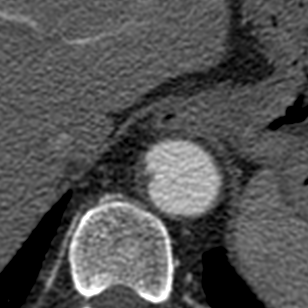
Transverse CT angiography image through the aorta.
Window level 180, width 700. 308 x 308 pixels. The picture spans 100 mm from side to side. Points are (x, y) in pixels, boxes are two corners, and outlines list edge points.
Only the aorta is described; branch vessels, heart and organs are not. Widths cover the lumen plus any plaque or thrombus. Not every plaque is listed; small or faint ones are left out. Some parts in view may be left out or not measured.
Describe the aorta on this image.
Aorta (141, 140)-(216, 215): single lumen, without aneurysm or stenosis, 25 x 25 mm. Non-calcified wall material: (145, 173), on the right side, near 40 HU.